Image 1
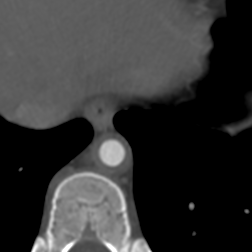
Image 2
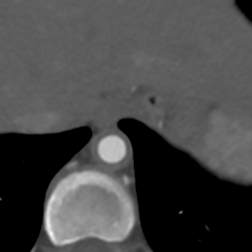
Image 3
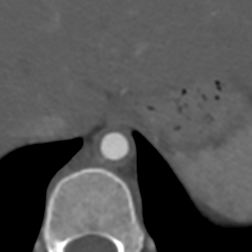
CT angiogram of the aorta, axial stack going downward.
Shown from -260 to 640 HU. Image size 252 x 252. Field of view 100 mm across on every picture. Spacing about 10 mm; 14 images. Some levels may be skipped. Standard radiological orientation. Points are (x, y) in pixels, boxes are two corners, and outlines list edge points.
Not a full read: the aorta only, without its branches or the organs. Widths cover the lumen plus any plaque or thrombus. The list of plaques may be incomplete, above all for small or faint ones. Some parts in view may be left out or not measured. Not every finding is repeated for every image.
Image 1. Aorta (100, 141)-(122, 164): no aneurysm, dissection or stenosis, diameter about 10 mm.
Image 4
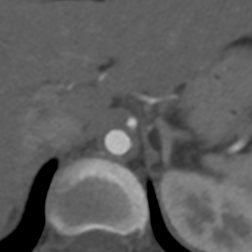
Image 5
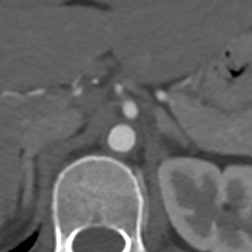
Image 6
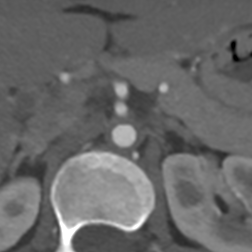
Image 4. Abdominal aorta (107, 131)-(129, 154): not aneurysmal, dissected or narrowed, about 10 mm across.
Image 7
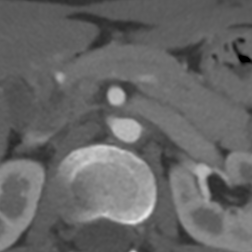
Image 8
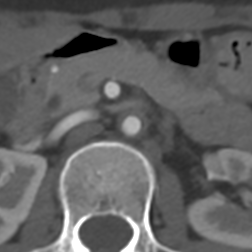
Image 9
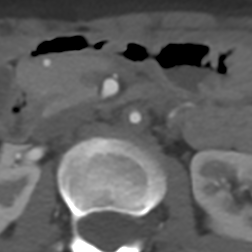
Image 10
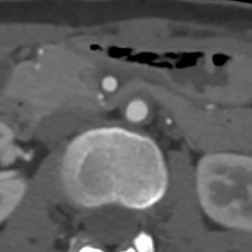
Image 8. Abdominal aorta (118, 109)-(146, 137): stenosis, 12 x 10 mm. Contrast-filled lumen: (131, 125), 35% of the cross-section. Non-calcified wall material: (130, 113), nearly circumferential.
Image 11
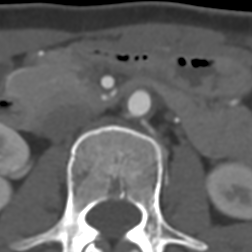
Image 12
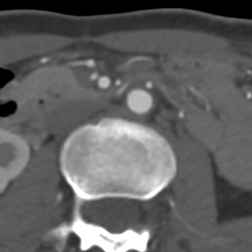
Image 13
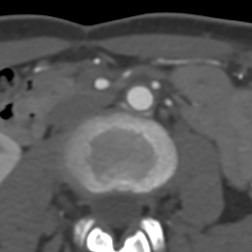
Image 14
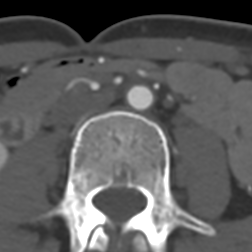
Image 11. Abdominal aorta (129, 92)-(149, 113): not aneurysmal, dissected or narrowed, measuring 10 by 8 mm.
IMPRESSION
Stenosis of the abdominal aorta, seen from images 8 to 9. Wall thickening (plaque or thrombus) of the abdominal aorta, seen on image 10.